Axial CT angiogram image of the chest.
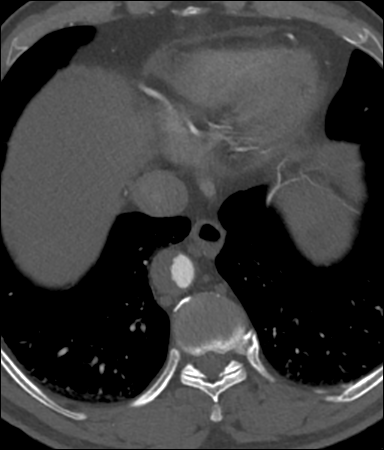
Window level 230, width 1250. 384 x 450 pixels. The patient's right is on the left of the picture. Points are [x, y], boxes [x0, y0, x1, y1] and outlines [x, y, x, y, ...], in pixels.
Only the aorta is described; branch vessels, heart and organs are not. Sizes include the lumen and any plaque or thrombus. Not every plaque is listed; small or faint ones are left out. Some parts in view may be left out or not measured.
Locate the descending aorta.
[153, 252, 192, 288].
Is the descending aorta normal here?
Dissection.
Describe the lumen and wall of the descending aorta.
True lumen: outline [180, 254, 188, 258, 192, 265, 192, 278, 185, 287, 180, 287, 176, 283, 171, 272, 173, 259], along the left wall. False lumen: outline [164, 252, 177, 253, 171, 260, 170, 266, 170, 278, 176, 284, 175, 288, 162, 287, 153, 276, 153, 263], along the right wall, near 40 HU.